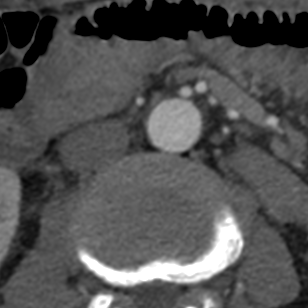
Transverse CT angiography image through the abdomen.
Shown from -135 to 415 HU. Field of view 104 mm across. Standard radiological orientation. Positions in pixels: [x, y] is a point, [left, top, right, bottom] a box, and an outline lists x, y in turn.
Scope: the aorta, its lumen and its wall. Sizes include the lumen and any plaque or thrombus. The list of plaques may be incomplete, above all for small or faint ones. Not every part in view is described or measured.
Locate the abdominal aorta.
[147, 100, 200, 151].
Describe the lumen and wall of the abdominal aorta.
Lumen: near 210 HU.
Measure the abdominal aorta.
Measuring 19 by 18 mm.
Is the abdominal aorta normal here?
Single lumen, without aneurysm or stenosis.